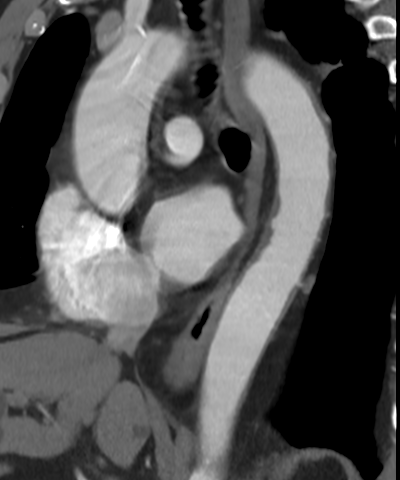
CT angiogram, oblique sagittal view along the aortic arch.
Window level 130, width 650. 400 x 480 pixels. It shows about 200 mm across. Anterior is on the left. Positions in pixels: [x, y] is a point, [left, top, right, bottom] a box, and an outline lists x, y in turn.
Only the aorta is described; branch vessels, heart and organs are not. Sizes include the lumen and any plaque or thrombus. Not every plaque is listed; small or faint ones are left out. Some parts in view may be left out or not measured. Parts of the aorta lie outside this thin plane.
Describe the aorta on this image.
Aorta from the ascending part to the arch outline [127, 0, 148, 0, 142, 21, 143, 29, 174, 34, 184, 44, 182, 60, 177, 68, 162, 81, 151, 102, 145, 133, 145, 157, 139, 169, 139, 182, 132, 203, 108, 198, 88, 198, 76, 170, 73, 144, 75, 116, 81, 94, 97, 66, 121, 38]: borderline calibre in the ascending part; not dissected or narrowed, up to about 36 mm wide on this picture.
Aorta from the descending thoracic part to the diaphragm outline [254, 55, 297, 74, 315, 99, 329, 149, 327, 218, 299, 285, 253, 365, 248, 395, 234, 412, 240, 419, 229, 422, 221, 449, 226, 479, 189, 479, 205, 457, 200, 411, 209, 347, 237, 279, 267, 234, 277, 195, 275, 143, 244, 85]: single lumen, without dissection or stenosis; this cut does not show the true width, cut off-center by this plane. Non-calcified wall material: outline [222, 454, 226, 455, 226, 479, 217, 477, 217, 459]; [243, 396]; outline [277, 195, 280, 203, 274, 217, 269, 243, 261, 250, 259, 257, 251, 263, 258, 245, 267, 234, 268, 219].